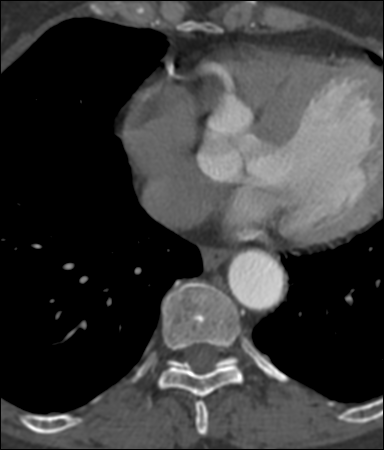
Transverse CT angiography image through the chest.
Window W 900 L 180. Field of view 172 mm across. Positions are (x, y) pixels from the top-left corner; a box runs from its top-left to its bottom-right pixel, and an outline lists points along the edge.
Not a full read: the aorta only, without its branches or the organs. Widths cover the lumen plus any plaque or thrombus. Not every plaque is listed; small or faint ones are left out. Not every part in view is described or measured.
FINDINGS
Descending aorta outline (248, 252) (266, 255) (281, 270) (281, 291) (278, 299) (269, 306) (255, 308) (246, 305) (231, 288) (231, 266) (239, 255): no aneurysm, dissection or stenosis, about 25 mm across. Patent lumen: near 410 HU.
Impression:
No aneurysm, dissection or stenosis here.